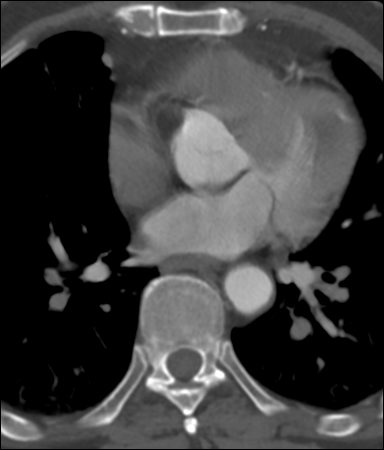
CT angiogram of the chest, axial slice.
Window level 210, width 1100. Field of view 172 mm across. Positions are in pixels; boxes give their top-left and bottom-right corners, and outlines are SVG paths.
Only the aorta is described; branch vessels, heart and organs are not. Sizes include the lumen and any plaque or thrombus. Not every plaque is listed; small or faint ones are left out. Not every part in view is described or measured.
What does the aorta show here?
Descending thoracic aorta: x1=225 y1=267 x2=272 y2=312
- finding: single lumen, without aneurysm or stenosis
- size: about 21 mm across
- contrast-filled lumen: near 420 HU